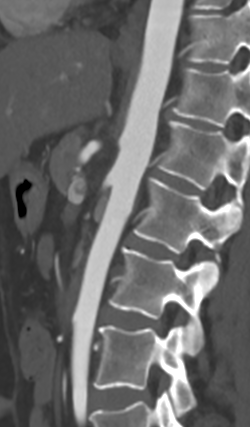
Sagittal CT angiography reformat of the abdominal aorta.
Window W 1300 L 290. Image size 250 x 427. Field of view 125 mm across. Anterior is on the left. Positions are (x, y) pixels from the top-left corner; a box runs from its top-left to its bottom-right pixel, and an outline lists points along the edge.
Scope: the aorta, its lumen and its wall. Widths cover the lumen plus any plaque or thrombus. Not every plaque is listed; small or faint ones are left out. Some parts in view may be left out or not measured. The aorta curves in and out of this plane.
FINDINGS
Aorta from the descending thoracic part to the abdominal part outline (151, 0) (183, 0) (182, 12) (170, 72) (158, 109) (153, 148) (104, 278) (88, 350) (86, 396) (73, 396) (73, 314) (88, 255) (111, 193) (104, 180) (119, 154) (119, 138) (140, 72): normal, up to about 17 mm wide on this picture.
Conclusion:
Normal aorta here.